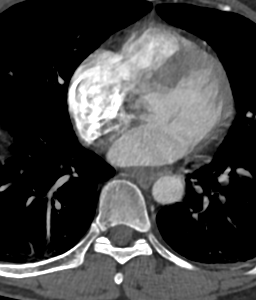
Transverse CT angiogram image through the chest.
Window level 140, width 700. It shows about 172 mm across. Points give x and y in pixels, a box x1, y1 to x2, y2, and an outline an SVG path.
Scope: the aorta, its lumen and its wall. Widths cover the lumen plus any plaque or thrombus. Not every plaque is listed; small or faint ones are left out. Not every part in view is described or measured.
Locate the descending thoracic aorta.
Outline M164 176H175L180 179L182 190L177 200L162 202L154 197L153 186Z.
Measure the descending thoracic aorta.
Measuring 21 by 18 mm.
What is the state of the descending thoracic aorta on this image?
No aneurysm, dissection or stenosis.
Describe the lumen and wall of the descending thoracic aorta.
Patent lumen: near 260 HU.